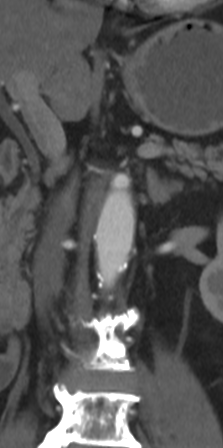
CT angiography of the abdomen, coronal view.
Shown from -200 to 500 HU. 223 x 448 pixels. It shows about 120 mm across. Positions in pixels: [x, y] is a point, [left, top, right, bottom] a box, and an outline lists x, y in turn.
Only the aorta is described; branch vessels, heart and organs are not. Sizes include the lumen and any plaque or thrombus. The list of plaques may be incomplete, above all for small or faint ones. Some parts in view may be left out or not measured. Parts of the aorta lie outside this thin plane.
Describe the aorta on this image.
Abdominal aorta [97, 191, 133, 297]: single lumen, without aneurysm or stenosis, greatest width here about 18 mm. Non-calcified wall material: outline [117, 272, 125, 272, 125, 280, 114, 289, 116, 291, 114, 297, 101, 297, 104, 283, 109, 284]. Wall calcification: [125, 265].